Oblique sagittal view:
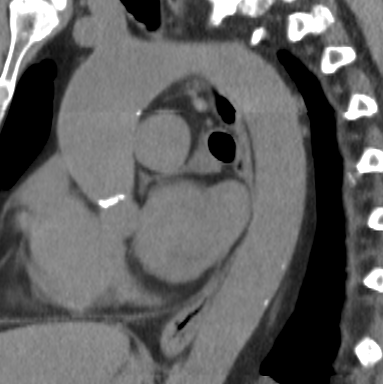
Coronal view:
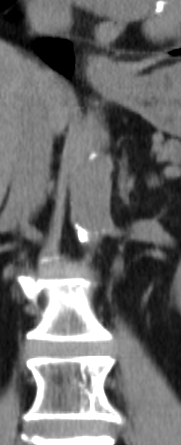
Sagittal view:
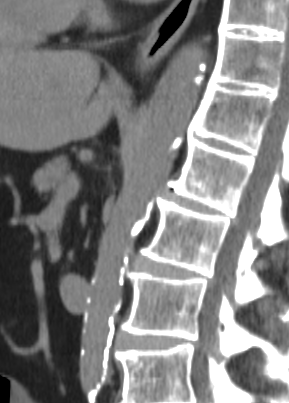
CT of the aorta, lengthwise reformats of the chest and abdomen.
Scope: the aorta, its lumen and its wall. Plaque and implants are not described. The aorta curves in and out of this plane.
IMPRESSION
No intravenous contrast. Attenuation in the aorta is near 40 HU. No aortic aneurysm.